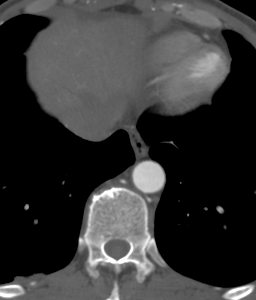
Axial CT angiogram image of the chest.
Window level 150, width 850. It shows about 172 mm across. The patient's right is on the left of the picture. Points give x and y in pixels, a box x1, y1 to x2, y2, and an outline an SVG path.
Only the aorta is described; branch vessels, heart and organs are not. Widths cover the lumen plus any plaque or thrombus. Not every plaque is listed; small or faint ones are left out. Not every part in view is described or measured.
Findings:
Descending thoracic aorta x1=133 y1=161 x2=163 y2=192: not aneurysmal, dissected or narrowed, diameter about 21 mm.
Impression:
No aneurysm, dissection or stenosis here.